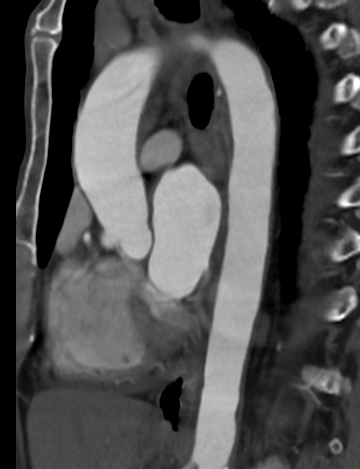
CT angiogram, oblique sagittal view along the aortic arch.
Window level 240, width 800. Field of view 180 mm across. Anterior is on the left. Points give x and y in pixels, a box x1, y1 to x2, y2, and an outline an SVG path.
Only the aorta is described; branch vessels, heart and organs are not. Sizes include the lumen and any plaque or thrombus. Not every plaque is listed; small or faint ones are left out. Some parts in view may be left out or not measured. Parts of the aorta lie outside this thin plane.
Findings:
Ascending aorta outline M142 49H151L154 53L155 50L158 59L139 113L135 136L136 167L143 184L151 245L142 258H130L129 264L117 247L106 243L104 228L80 185L74 165L75 129L86 97L105 67L117 56Z: single lumen, without aneurysm or stenosis, up to about 30 mm wide on this picture.
Aorta from the descending thoracic part to the diaphragm outline M199 38L211 44L237 41L253 53L266 74L274 108L266 250L241 368L239 421L225 468H197L192 458L226 255L235 142L226 89L209 50L201 43L195 46Z: not aneurysmal, dissected or narrowed, greatest width here about 22 mm.
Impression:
No aneurysm, dissection or stenosis here.